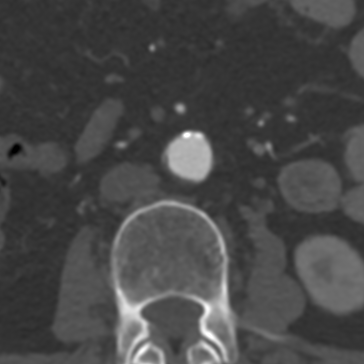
Transverse CT angiography image through the abdomen.
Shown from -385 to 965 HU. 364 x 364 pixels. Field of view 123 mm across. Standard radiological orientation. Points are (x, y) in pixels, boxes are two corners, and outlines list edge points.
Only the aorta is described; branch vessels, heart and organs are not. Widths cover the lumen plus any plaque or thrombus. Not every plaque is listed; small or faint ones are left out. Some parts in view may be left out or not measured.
Findings:
Abdominal aorta (163, 130)-(211, 180): no aneurysm, dissection or stenosis, measuring 17 by 16 mm. Wall calcification: (186, 135), on the anterior side; (198, 136), on the left anterior side.
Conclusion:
No aneurysm, dissection or stenosis here. Atherosclerosis, with aortic wall calcification.